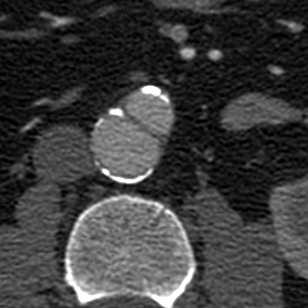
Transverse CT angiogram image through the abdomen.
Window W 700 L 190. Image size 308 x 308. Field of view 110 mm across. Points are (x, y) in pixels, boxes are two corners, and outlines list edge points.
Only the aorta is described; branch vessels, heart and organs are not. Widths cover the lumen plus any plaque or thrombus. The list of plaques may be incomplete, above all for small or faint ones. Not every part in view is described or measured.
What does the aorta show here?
Abdominal aorta outline (140, 84) (161, 86) (173, 96) (176, 121) (167, 137) (163, 162) (150, 177) (139, 182) (111, 181) (95, 167) (89, 156) (89, 134) (108, 109) (116, 107) (131, 88): dissected, with a true and a false lumen, 39 x 27 mm. True lumen: outline (139, 86) (148, 99) (157, 97) (171, 109) (173, 118) (165, 132) (149, 129) (129, 115) (127, 101), on the left anterior side. False lumen: outline (108, 115) (116, 116) (122, 122) (131, 122) (136, 131) (144, 131) (154, 139) (158, 157) (153, 167) (126, 177) (110, 173) (102, 166) (94, 151) (92, 133) (100, 130), on the right posterior side, near 190 HU. Non-calcified plaque or thrombus: outline (157, 131) (166, 135) (167, 143) (161, 164) (157, 162) (159, 141) (153, 136), on the left side, about 30 HU. Wall calcification: (101, 120), on the right anterior side; (106, 172), along the posterior wall; (116, 111), on the right anterior side; (154, 90), on the left anterior side.